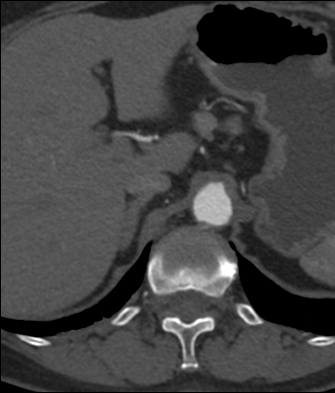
CT angiogram of the aorta, axial slice.
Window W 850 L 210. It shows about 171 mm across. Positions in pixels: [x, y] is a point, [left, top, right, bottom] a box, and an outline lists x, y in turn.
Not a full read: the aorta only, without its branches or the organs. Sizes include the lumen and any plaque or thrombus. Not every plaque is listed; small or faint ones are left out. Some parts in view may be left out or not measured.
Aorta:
Aorta [193, 181, 240, 228]: not aneurysmal, dissected or narrowed, about 25 mm across. Lumen: [212, 205], about 390 HU. Non-calcified plaque or thrombus: outline [225, 183, 228, 183, 237, 192, 240, 199, 239, 214, 228, 226, 226, 224, 233, 211, 231, 198, 225, 190], on the left side, near 50 HU.
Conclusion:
No aneurysm, dissection or stenosis here. Non-calcified plaque or thrombus.